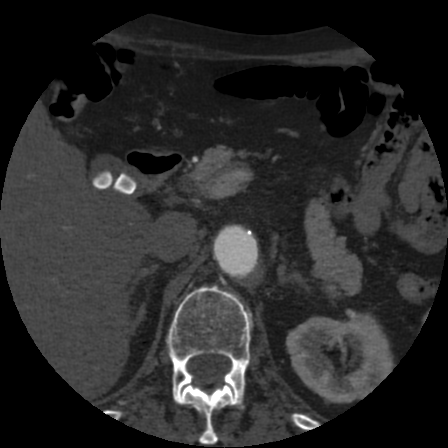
Axial CT image of the aorta.
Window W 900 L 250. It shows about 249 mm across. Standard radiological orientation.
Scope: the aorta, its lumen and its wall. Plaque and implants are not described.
Arterial phase. Attenuation in the aorta is near 370 HU.